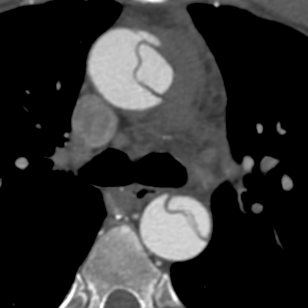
Transverse CT angiogram image through the chest.
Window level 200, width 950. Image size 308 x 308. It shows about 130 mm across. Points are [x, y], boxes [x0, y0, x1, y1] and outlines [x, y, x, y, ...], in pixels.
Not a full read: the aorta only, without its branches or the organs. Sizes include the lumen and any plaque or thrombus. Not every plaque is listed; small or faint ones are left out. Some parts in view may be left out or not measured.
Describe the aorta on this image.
Ascending aorta: [88, 28, 206, 125]
- finding: dissected, with a true and a false lumen
- size: short axis about 39 mm (oblique cut)
- true lumen: outline [144, 44, 154, 49, 171, 68, 171, 83, 163, 92, 156, 92, 136, 79, 136, 71, 141, 63, 139, 49], near 450 HU
- false lumen: outline [117, 28, 146, 32, 159, 42, 155, 45, 144, 38, 136, 45, 138, 48, 135, 51, 133, 70, 138, 84, 160, 98, 160, 102, 155, 105, 140, 110, 114, 105, 98, 91, 88, 73, 88, 61, 95, 44, 101, 36], on the right side, near 460 HU
- non-calcified wall material: outline [158, 30, 174, 30, 188, 36, 200, 48, 206, 62, 206, 94, 200, 108, 185, 121, 174, 125, 154, 124, 138, 113, 160, 103, 161, 98, 156, 93, 163, 93, 172, 83, 172, 68, 154, 48, 160, 44, 152, 34], along the left wall, near 60 HU
Descending thoracic aorta: [141, 196, 209, 260]
- finding: dissection
- size: diameter about 29 mm
- true lumen: [195, 213], on the left anterior side, about 490 HU
- false lumen: [169, 235], along the right posterior wall, about 490 HU
Stanford type A dissection, since it involves the ascending aorta.